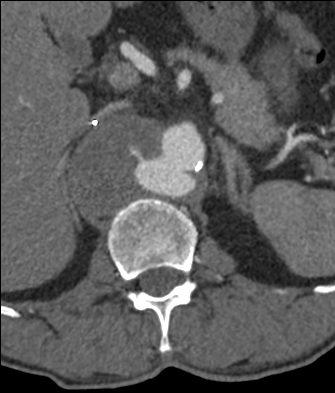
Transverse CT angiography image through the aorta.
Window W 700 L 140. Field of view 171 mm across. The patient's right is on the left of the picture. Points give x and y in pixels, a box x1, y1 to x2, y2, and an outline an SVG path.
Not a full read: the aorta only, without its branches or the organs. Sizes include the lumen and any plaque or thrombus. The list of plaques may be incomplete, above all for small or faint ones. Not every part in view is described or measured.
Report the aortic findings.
Aorta: x1=68 y1=117 x2=202 y2=209
- finding: aneurysm
- size: 72 x 46 mm
- patent lumen: outline M183 124L192 126L202 143L201 159L195 158L193 168L183 171L194 180L193 187L185 193L174 196L147 189L136 176L138 165L142 160L158 159L164 153L162 139L165 132L169 128Z, on the left side
- non-calcified plaque or thrombus: (x=103, y=166), on the right side; (x=190, y=196), on the left posterior side
- wall calcification: (x=199, y=165), along the left wall